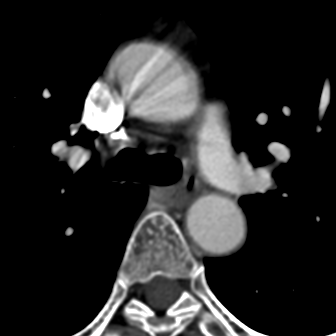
CT angiogram of the chest, axial slice.
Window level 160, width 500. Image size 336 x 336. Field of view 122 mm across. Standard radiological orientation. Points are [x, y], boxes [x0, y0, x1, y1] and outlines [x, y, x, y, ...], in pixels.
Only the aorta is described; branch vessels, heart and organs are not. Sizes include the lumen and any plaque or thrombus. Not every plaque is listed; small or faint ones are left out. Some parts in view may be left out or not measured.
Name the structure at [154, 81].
Patent lumen of the ascending aorta.
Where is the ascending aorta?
[118, 42, 196, 118].
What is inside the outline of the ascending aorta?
Patent lumen: about 250 HU.
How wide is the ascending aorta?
32 x 26 mm.
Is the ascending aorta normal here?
No aneurysm, dissection or stenosis.
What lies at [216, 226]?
Patent lumen of the descending aorta.
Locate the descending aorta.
[182, 191, 246, 255].
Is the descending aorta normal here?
Not aneurysmal, dissected or narrowed.
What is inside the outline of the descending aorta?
Patent lumen: [216, 226]. Non-calcified wall material: [189, 239], along the right posterior wall, near 80 HU.
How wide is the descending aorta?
24 x 24 mm.